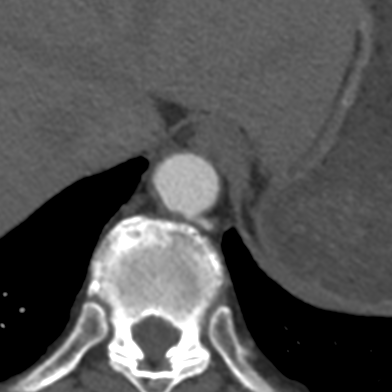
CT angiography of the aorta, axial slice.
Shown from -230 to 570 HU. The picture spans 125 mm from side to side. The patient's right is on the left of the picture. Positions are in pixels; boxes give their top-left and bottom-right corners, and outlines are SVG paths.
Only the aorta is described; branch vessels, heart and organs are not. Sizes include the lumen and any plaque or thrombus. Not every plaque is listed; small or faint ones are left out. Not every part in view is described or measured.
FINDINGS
Aorta x1=152 y1=154 x2=218 y2=216: not aneurysmal, dissected or narrowed, measuring 22 by 20 mm. Lumen: near 330 HU. Non-calcified plaque or thrombus: (x=159, y=203), on the right posterior side, near 40 HU.
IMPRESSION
No aneurysm, dissection or stenosis here. Atherosclerosis, with non-calcified plaque or thrombus.